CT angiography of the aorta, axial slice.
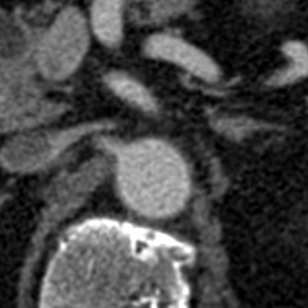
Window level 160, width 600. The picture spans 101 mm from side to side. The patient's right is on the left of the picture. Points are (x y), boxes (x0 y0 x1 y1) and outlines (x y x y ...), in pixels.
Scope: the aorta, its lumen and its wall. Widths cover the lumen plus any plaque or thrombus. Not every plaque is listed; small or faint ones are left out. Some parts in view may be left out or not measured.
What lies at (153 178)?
Contrast-filled lumen of the aorta.
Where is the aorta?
Outline (140 139 165 141 188 166 190 195 171 216 140 216 117 193 115 148 120 143).
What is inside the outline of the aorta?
Contrast-filled lumen: near 240 HU.
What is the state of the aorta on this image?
Wider than usual; no dissection or stenosis.
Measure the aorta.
28 x 24 mm.